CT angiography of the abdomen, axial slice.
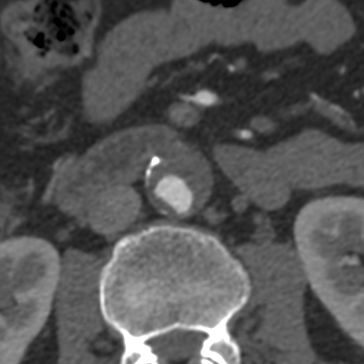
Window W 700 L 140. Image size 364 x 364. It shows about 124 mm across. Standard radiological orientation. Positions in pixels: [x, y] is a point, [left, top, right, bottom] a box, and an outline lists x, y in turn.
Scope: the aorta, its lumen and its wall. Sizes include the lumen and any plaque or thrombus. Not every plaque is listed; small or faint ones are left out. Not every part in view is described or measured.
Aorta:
Abdominal aorta [144, 147, 212, 213]: luminal narrowing, measuring 24 by 23 mm. Contrast-filled lumen: outline [169, 175, 182, 179, 192, 193, 186, 211, 178, 212, 155, 193, 157, 184], on the posterior side, taking 25% of the vessel's area, near 300 HU. Non-calcified wall material: [189, 166]. Wall calcification: [155, 160], along the right anterior wall.
Impression:
Stenosis of the abdominal aorta. Calcified plaque.